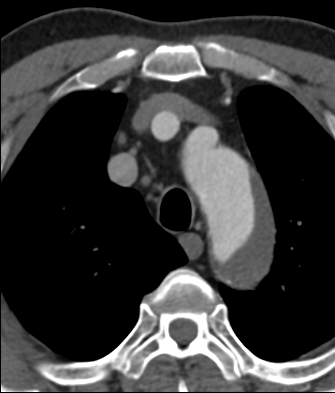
CT angiography of the upper chest, axial slice.
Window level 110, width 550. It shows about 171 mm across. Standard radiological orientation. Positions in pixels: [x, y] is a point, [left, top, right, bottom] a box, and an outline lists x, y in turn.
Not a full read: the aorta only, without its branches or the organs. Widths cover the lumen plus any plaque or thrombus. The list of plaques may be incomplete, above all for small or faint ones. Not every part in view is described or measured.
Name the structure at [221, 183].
Patent lumen of the aortic arch.
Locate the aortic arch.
[183, 127, 273, 286].
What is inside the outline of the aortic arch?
Patent lumen: outline [204, 127, 211, 127, 216, 132, 216, 148, 221, 146, 235, 152, 247, 164, 248, 181, 253, 199, 251, 232, 224, 261, 221, 261, 214, 252, 214, 240, 210, 232, 208, 216, 183, 168, 187, 139], 65% of the cross-section. Wall thickening: [247, 264].
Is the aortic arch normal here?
Non-enhancing thickening of the wall.
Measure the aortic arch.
Cut lengthwise, about 34 mm wide.